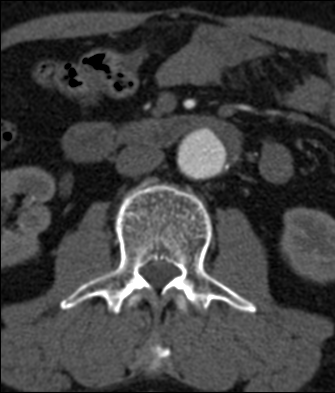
Axial CT angiogram image of the abdomen.
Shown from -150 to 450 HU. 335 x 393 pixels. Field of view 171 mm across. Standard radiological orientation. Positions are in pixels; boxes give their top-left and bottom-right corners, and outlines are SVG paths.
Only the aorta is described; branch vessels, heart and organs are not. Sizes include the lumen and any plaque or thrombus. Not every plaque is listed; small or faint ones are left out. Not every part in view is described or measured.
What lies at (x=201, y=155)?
Patent lumen of the abdominal aorta.
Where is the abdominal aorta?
x1=179 y1=119 x2=240 y2=177.
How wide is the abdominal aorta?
34 x 28 mm.
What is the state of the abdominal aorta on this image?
Aneurysmal.
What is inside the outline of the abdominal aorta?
Patent lumen: (x=201, y=155), along the right posterior wall, about 250 HU. Non-calcified wall material: outline M206 119L215 121L219 119L231 123L240 135V151L235 161L226 169H221L225 155L224 147L207 127L186 134L194 123Z, on the left anterior side, near 30 HU.